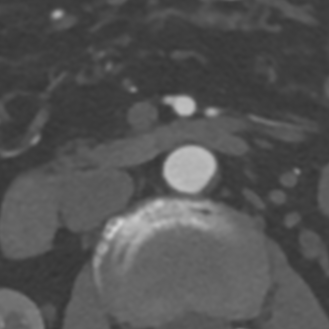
Axial CT angiogram image of the abdomen.
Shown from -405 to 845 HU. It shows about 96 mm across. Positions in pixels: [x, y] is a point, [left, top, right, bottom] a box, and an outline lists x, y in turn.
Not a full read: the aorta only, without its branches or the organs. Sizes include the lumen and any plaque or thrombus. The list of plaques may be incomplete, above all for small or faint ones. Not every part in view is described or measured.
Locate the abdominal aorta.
[166, 148, 218, 193].
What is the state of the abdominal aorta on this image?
Single lumen, without aneurysm or stenosis.
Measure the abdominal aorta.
16 x 13 mm.
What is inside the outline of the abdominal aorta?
Contrast-filled lumen: about 470 HU. Non-calcified wall material: [211, 181], on the left posterior side.